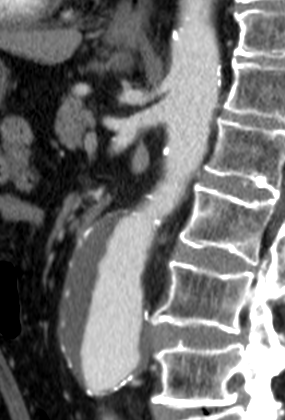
CT angiography of the abdomen, sagittal view.
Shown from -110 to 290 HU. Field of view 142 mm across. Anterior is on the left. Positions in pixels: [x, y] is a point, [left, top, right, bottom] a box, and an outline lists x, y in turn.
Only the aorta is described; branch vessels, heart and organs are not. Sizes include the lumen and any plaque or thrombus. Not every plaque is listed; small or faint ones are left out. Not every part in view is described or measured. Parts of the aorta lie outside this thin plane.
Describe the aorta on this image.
Aorta from the descending thoracic part to the abdominal part outline [183, 0, 206, 0, 209, 6, 219, 86, 198, 174, 174, 216, 153, 232, 137, 212, 145, 203, 137, 201, 167, 168, 166, 78]: no aneurysm, dissection or stenosis, greatest width here about 26 mm. Non-calcified plaque or thrombus: outline [162, 170, 166, 171, 164, 180, 156, 184, 157, 174]; outline [187, 181, 190, 183, 187, 196, 174, 210]. Calcified plaque: [156, 221]; [166, 151]; [175, 35]; [219, 82].
Abdominal aorta [58, 209, 155, 397]: aneurysmal, up to about 44 mm wide on this picture. Patent lumen: outline [137, 214, 153, 233, 139, 276, 142, 293, 138, 333, 140, 356, 131, 373, 109, 389, 91, 389, 84, 379, 80, 351, 98, 279, 98, 266, 119, 221]. Non-calcified plaque or thrombus: [81, 284]; [144, 343]; [149, 251].